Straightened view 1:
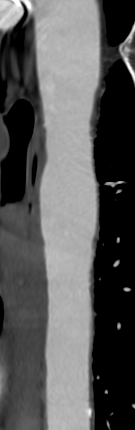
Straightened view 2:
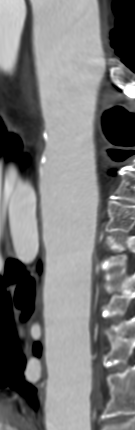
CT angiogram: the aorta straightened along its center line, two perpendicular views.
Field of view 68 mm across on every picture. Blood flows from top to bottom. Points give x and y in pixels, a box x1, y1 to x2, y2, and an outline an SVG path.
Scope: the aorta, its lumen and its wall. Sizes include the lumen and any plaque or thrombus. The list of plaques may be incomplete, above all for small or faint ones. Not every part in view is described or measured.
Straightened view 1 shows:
Aorta from the ascending part to the descending thoracic part x1=27 y1=0 x2=98 y2=429: single lumen, without aneurysm or stenosis, greatest width here about 30 mm. Non-calcified wall material: (x=44, y=373). Calcified plaque: (x=89, y=411).
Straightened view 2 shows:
Aorta from the ascending part to the descending thoracic part x1=32 y1=0 x2=104 y2=429: not aneurysmal, dissected or narrowed, up to about 32 mm wide on this picture. Non-calcified wall material: (x=46, y=374). Calcified plaque: (x=43, y=160); (x=45, y=135).
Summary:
No aneurysm, dissection or stenosis here. Atherosclerosis, with calcified and non-calcified wall material.